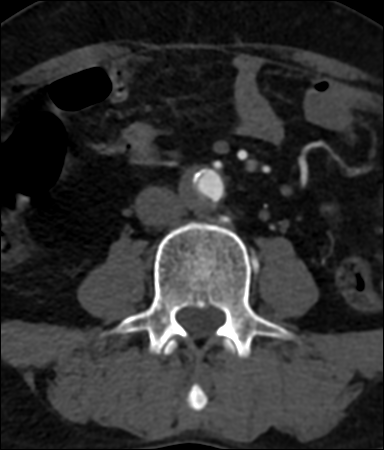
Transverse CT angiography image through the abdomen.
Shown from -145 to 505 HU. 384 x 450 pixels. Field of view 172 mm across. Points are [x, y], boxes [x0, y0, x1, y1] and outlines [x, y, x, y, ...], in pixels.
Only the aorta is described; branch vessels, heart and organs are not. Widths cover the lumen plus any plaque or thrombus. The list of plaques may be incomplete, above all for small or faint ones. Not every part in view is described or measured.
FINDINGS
Abdominal aorta [179, 164, 224, 210]: dissection, measuring 21 by 20 mm. True lumen: outline [205, 169, 212, 170, 221, 180, 222, 193, 216, 200, 201, 192, 195, 183], on the left side, about 330 HU. False lumen: outline [186, 171, 189, 171, 189, 175, 183, 186, 194, 192, 198, 190, 210, 198, 214, 201, 211, 207, 196, 210, 182, 200, 179, 186], along the right posterior wall, about 60 HU.
IMPRESSION
Dissection of the abdominal aorta.